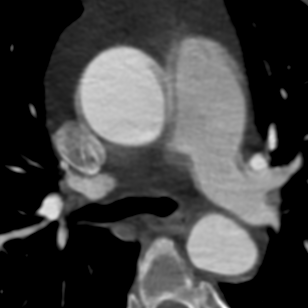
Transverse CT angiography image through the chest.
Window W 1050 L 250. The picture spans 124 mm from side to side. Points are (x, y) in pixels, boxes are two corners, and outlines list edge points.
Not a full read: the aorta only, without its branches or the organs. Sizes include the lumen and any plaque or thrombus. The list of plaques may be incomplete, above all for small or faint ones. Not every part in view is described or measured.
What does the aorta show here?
Ascending aorta: (76, 47)-(171, 145)
- finding: borderline calibre; not dissected or narrowed
- size: about 39 mm across
- lumen: near 520 HU
Descending thoracic aorta: (189, 214)-(256, 275)
- finding: no aneurysm, dissection or stenosis
- size: about 22 mm wide, cut at a slant
- lumen: near 480 HU